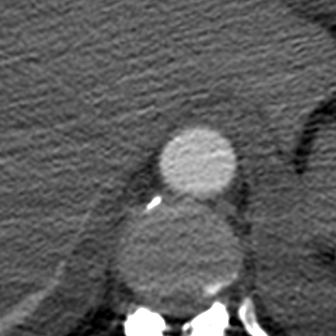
CT angiography of the chest, axial slice.
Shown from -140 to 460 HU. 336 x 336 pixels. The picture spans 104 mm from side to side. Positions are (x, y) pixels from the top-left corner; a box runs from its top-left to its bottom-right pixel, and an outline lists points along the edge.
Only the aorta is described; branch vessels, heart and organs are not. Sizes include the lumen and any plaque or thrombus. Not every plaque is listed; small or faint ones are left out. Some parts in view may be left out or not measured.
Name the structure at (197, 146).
Patent lumen of the descending thoracic aorta.
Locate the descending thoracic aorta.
Outline (189, 128) (215, 130) (235, 155) (233, 176) (207, 196) (178, 192) (160, 170) (160, 155) (167, 143).
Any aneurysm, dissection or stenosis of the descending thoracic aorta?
Not aneurysmal, dissected or narrowed.
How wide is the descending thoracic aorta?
Measuring 23 by 21 mm.
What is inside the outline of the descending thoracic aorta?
Patent lumen: about 270 HU.